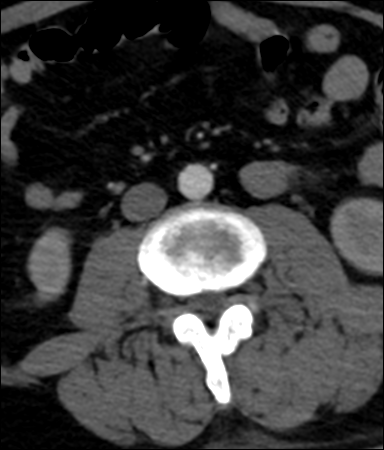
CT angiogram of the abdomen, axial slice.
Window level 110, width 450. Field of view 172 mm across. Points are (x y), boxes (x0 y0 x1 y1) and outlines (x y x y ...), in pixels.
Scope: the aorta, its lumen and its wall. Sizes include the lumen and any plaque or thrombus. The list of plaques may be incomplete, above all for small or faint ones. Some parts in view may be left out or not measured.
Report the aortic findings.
Abdominal aorta (180 165 212 198): single lumen, without aneurysm or stenosis, about 15 mm across.